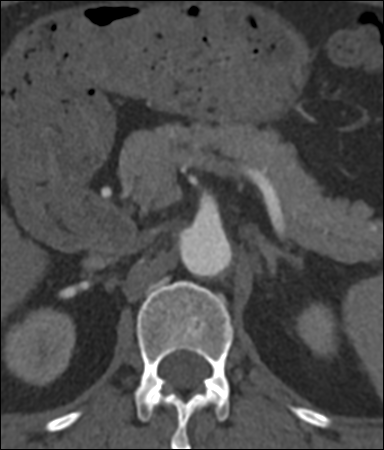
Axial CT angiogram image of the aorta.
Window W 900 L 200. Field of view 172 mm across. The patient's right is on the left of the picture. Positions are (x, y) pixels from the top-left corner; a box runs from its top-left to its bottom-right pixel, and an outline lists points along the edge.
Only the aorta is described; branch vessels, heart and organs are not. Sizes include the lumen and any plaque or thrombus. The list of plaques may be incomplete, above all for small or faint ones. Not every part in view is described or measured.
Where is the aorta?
(180, 224)-(230, 275).
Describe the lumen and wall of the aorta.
Patent lumen: near 330 HU.
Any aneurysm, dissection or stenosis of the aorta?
Single lumen, without aneurysm or stenosis.
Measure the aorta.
24 x 22 mm.